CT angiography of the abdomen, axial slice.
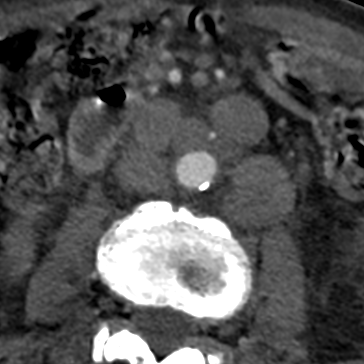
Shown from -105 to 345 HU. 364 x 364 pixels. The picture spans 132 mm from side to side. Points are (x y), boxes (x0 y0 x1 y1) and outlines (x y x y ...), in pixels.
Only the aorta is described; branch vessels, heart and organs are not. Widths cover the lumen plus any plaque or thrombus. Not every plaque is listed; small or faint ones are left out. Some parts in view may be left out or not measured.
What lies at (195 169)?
Contrast-filled lumen of the abdominal aorta.
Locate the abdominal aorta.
(177 151 217 191).
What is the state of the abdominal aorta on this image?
Single lumen, without aneurysm or stenosis.
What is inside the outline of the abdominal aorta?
Contrast-filled lumen: near 210 HU.
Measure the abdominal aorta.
Diameter about 15 mm.